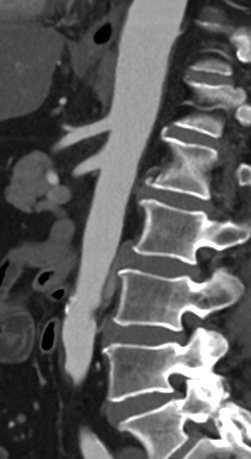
CT angiogram of the abdomen, sagittal view.
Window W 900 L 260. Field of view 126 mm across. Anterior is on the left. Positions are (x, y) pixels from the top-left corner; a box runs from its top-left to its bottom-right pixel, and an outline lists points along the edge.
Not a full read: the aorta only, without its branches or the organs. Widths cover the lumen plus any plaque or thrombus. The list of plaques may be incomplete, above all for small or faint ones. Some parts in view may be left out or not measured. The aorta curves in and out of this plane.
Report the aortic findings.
Aorta from the descending thoracic part to the abdominal part: outline (135, 0) (185, 3) (100, 290) (90, 359) (81, 379) (67, 379) (60, 361) (63, 326) (68, 300) (78, 283) (84, 234) (101, 174) (97, 158) (111, 134) (110, 129) (103, 129) (102, 121) (113, 106) (119, 46)
- finding: single lumen, without aneurysm or stenosis
- size: up to about 26 mm wide on this picture
- non-calcified wall material: (63, 358); (67, 375); (95, 313)